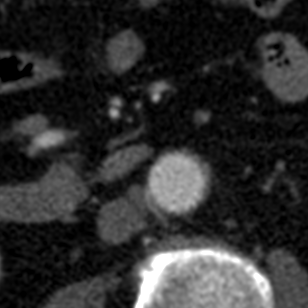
Axial CT angiogram image of the abdomen.
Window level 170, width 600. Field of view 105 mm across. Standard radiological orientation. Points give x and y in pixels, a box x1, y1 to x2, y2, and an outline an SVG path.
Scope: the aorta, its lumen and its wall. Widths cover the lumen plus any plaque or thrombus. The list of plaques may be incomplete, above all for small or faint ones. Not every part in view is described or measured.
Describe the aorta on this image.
[{"segment": "abdominal aorta", "location": "x1=145 y1=153 x2=205 y2=211", "finding": "no aneurysm, dissection or stenosis", "size": "measuring 22 by 20 mm"}]